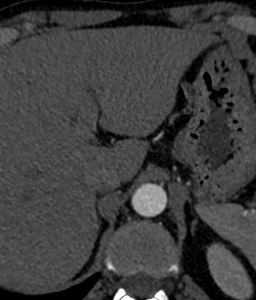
Transverse CT angiography image through the aorta.
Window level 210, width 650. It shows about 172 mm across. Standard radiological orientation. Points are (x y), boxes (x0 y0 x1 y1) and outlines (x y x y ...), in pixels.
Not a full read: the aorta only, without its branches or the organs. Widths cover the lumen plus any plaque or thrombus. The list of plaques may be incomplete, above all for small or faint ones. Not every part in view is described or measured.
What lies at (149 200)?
Patent lumen of the aorta.
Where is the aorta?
(132 184 165 215).
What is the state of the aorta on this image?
No aneurysm, dissection or stenosis.
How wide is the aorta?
Diameter about 22 mm.
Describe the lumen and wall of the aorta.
Patent lumen: near 300 HU.